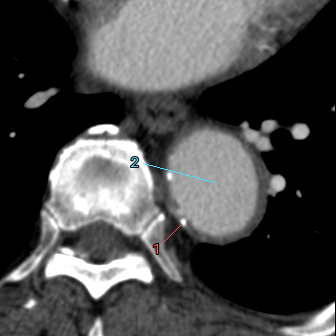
Axial CT angiography image of the chest.
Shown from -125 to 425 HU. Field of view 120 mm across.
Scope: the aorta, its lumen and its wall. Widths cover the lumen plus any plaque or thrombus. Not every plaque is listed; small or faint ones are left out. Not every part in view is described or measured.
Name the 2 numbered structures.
1. Wall calcification in the descending aorta.
2. Patent lumen of the descending aorta.
Mild dilatation of the descending aorta. Atherosclerosis, with aortic wall calcification.